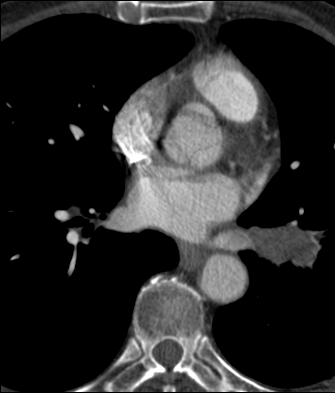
Axial CT angiogram image of the chest.
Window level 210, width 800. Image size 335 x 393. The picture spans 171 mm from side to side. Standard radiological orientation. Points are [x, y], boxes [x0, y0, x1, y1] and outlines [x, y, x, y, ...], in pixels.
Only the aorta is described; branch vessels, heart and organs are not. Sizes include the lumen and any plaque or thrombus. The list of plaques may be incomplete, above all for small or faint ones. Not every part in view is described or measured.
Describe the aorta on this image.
Descending thoracic aorta: [197, 255, 245, 300]
- finding: not aneurysmal, dissected or narrowed
- size: about 24 mm across
- non-calcified wall material: [199, 276], on the right side